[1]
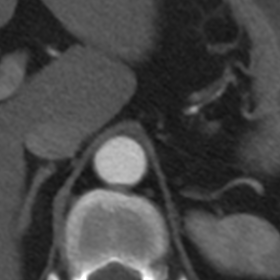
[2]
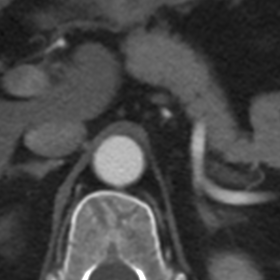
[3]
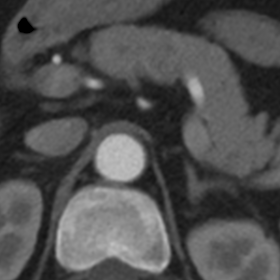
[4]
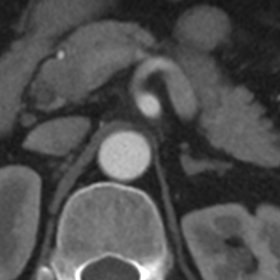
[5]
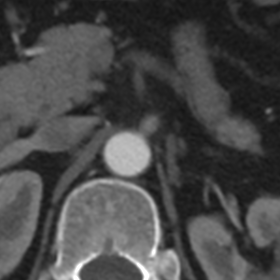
Consecutive axial CT angiography images running from head to feet.
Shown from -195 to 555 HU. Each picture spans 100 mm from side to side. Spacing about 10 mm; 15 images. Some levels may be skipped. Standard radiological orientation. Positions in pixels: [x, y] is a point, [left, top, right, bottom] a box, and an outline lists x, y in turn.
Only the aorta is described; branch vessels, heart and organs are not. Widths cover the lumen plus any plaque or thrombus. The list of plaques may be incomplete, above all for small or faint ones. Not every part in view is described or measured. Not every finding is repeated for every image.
Image 1. Aorta outline [115, 135, 134, 139, 144, 151, 146, 169, 132, 185, 105, 179, 94, 168, 94, 154]: single lumen, without aneurysm or stenosis, 19 x 18 mm.
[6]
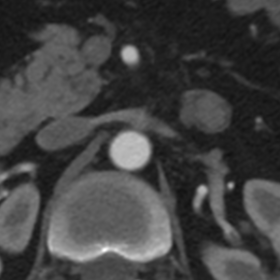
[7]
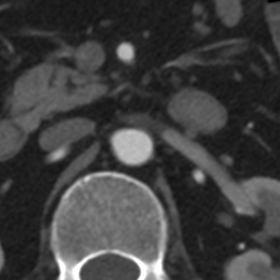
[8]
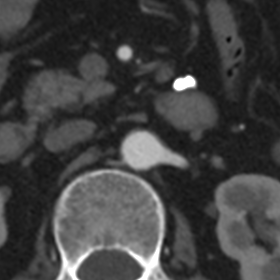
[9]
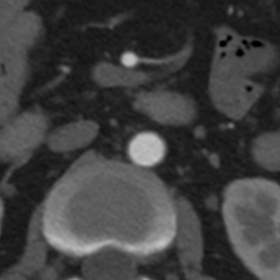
Image 7. Abdominal aorta outline [120, 130, 144, 132, 151, 141, 151, 157, 140, 164, 122, 162, 113, 151, 113, 139]: no aneurysm, dissection or stenosis, measuring 15 by 12 mm.
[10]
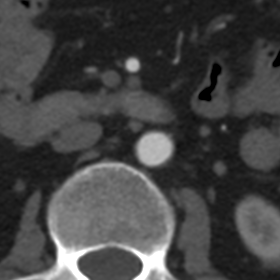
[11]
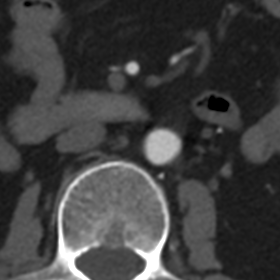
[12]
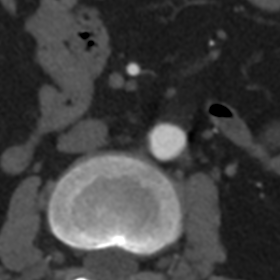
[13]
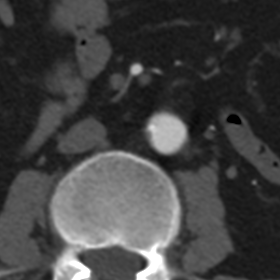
Image 11. Abdominal aorta outline [156, 128, 166, 128, 179, 137, 179, 153, 171, 161, 154, 162, 145, 155, 147, 135]: no aneurysm, dissection or stenosis, diameter about 13 mm.
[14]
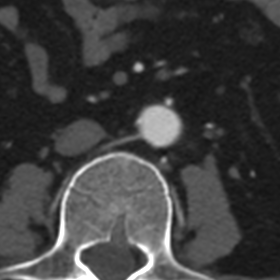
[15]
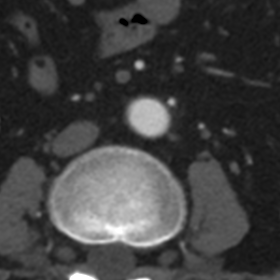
Image 15. Abdominal aorta outline [139, 98, 155, 98, 166, 107, 168, 127, 162, 134, 145, 136, 130, 125, 128, 107]: single lumen, without aneurysm or stenosis, measuring 16 by 14 mm.
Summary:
No aneurysm, dissection or stenosis on these images.